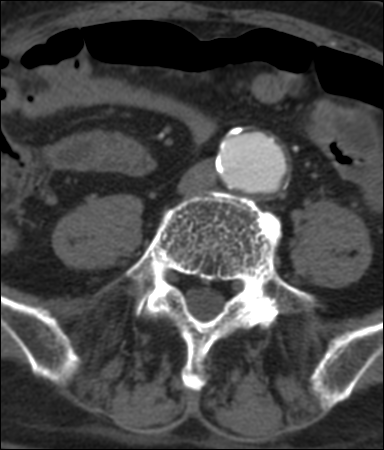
Axial CT angiogram image of the abdomen.
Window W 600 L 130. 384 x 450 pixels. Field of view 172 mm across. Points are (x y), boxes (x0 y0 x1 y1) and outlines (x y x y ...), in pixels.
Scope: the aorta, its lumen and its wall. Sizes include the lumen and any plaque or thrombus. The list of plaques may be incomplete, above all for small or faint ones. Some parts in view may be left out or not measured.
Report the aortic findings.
Abdominal aorta: outline (239 126 271 137 281 150 284 158 284 179 281 185 266 197 248 197 235 189 228 189 224 179 215 172 215 159 224 136)
- finding: aneurysmal dilatation
- size: measuring 34 by 29 mm
- patent lumen: outline (254 132 260 132 269 144 274 143 278 146 284 158 284 173 279 179 278 186 272 191 245 191 232 183 226 183 222 177 227 165 222 141), about 250 HU
- calcified plaque: (218 165), on the right side; (236 131), on the right anterior side